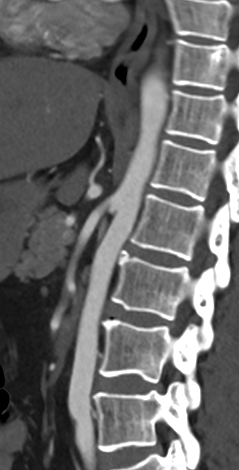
CT angiogram of the abdomen, sagittal view.
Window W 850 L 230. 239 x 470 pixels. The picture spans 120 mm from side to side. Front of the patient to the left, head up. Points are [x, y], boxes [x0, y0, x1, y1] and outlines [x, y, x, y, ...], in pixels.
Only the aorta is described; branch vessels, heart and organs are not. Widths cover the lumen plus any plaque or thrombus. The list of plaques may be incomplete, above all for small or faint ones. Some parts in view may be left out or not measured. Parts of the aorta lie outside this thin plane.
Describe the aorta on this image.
Aorta from the diaphragm to the abdominal part outline [150, 77, 158, 77, 162, 83, 165, 109, 155, 134, 153, 158, 139, 193, 135, 216, 112, 263, 96, 319, 96, 353, 88, 391, 90, 417, 74, 417, 69, 407, 70, 386, 93, 266, 117, 215, 113, 197, 123, 184, 140, 144, 143, 88]: not aneurysmal, dissected or narrowed, up to about 12 mm wide on this picture.